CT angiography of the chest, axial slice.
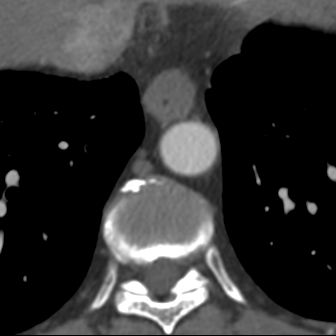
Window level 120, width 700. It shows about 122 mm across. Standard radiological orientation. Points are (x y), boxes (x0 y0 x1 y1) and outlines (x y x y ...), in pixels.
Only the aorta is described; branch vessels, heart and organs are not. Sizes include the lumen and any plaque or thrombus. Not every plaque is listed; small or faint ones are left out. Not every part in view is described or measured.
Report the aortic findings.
Descending thoracic aorta: (162 124 213 171)
- finding: normal
- size: diameter about 18 mm